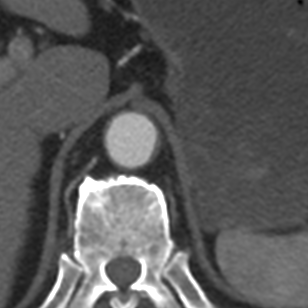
Transverse CT angiogram image through the aorta.
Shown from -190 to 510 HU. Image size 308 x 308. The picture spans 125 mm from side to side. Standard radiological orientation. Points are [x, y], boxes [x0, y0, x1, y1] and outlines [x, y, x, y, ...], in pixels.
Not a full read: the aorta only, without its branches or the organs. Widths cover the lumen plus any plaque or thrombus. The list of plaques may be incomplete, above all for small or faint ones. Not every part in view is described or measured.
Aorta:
Aorta outline [119, 113, 144, 116, 156, 130, 157, 150, 147, 162, 127, 165, 120, 163, 110, 153, 105, 143, 105, 127]: no aneurysm, dissection or stenosis, about 22 mm across. Lumen: about 290 HU.
Impression:
No aneurysm, dissection or stenosis here.